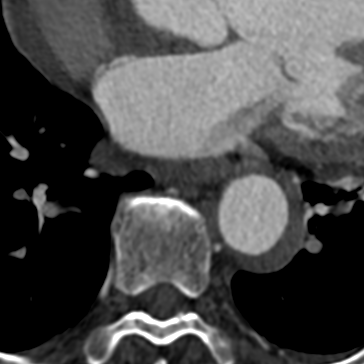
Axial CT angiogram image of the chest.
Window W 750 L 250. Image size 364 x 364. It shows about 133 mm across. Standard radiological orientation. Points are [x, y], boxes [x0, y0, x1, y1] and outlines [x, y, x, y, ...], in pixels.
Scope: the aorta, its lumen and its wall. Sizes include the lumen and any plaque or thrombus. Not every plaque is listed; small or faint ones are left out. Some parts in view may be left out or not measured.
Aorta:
Descending aorta [219, 173, 302, 269]: mildly dilated, about 33 mm across. Contrast-filled lumen: outline [249, 175, 271, 179, 280, 188, 288, 207, 288, 219, 280, 236, 272, 246, 256, 255, 231, 246, 224, 239, 219, 225, 219, 206, 226, 188, 234, 180], on the right anterior side, near 350 HU. Non-calcified wall material: outline [271, 173, 284, 177, 299, 198, 302, 238, 297, 249, 276, 268, 247, 268, 229, 249, 232, 247, 254, 256, 265, 252, 276, 243, 289, 219, 287, 199, 269, 177], on the left posterior side.
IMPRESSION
Mild dilatation of the descending aorta. Atherosclerosis, with non-calcified plaque or thrombus.